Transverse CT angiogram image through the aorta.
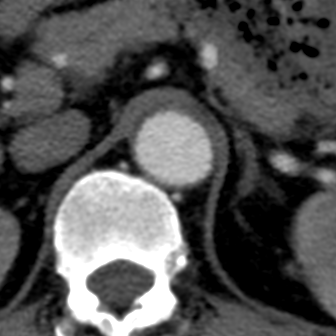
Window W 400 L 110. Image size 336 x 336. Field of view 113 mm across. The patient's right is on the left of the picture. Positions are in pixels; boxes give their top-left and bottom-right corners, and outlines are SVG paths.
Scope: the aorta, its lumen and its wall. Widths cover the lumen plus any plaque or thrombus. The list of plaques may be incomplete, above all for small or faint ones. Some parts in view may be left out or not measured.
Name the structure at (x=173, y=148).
Contrast-filled lumen of the aorta.
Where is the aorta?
Outline M167 111L190 117L203 128L209 140L211 168L195 182H160L136 158L138 132L151 117Z.
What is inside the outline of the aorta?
Contrast-filled lumen: near 190 HU.
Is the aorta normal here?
No aneurysm, dissection or stenosis.
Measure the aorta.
Diameter about 25 mm.